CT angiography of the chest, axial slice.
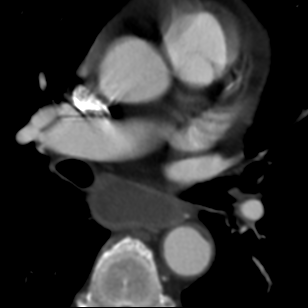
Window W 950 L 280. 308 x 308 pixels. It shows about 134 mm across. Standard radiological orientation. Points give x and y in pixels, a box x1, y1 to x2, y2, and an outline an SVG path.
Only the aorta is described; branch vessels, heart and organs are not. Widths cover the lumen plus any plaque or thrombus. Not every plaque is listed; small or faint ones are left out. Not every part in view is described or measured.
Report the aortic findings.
Ascending aorta outline M128 40L142 41L161 60L166 68V86L155 96L145 99H108L100 89L102 64L118 44Z: not aneurysmal, dissected or narrowed, measuring 30 by 26 mm.
Descending thoracic aorta outline M192 223L201 225L210 235L212 247L206 263L197 272L179 273L167 261L165 240L175 229Z: single lumen, without aneurysm or stenosis, diameter about 21 mm. Patent lumen: about 400 HU. Non-calcified wall material: outline M192 223H198L204 228L212 239V246L189 226Z, along the left anterior wall.